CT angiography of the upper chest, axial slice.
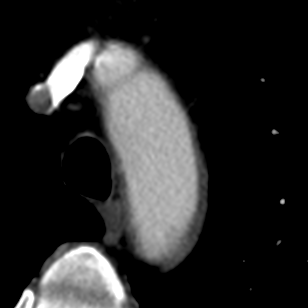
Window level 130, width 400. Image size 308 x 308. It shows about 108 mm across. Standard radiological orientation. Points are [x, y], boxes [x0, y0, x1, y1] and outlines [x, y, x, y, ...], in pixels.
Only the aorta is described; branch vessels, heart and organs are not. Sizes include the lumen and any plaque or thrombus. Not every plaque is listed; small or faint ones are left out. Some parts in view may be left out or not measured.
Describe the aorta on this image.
Aortic arch outline [99, 52, 135, 52, 193, 114, 200, 152, 206, 165, 208, 224, 197, 247, 183, 261, 171, 267, 147, 269, 131, 257, 125, 245, 118, 154, 110, 141, 104, 108, 89, 68, 89, 58]: single lumen, without aneurysm or stenosis, seen along its length, about 31 mm in width. Contrast-filled lumen: outline [119, 52, 135, 52, 143, 66, 160, 75, 187, 118, 197, 156, 197, 209, 177, 249, 158, 261, 142, 255, 131, 225, 125, 176, 119, 171, 121, 161, 104, 118, 108, 110, 95, 89, 90, 63, 95, 57, 97, 66, 103, 62, 112, 68]. Non-calcified plaque or thrombus: [193, 129]; [194, 234].